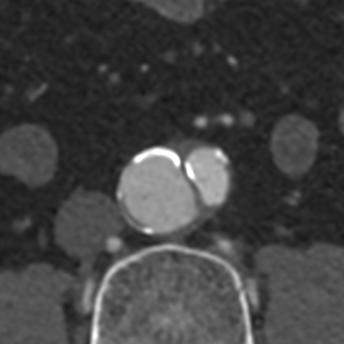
Axial CT angiogram image of the abdomen.
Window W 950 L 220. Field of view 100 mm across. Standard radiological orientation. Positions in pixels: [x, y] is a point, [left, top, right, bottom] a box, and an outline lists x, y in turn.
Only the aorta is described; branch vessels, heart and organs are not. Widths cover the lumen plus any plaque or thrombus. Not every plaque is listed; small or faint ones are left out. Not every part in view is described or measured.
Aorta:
Abdominal aorta [117, 140, 229, 235]: dissection, with two lumens, measuring 35 by 26 mm. True lumen: [212, 180], on the left side. False lumen: outline [150, 158, 162, 158, 178, 172, 185, 172, 197, 207, 197, 214, 185, 226, 174, 230, 165, 224, 158, 227, 134, 219, 127, 212, 120, 191, 122, 179, 130, 167], on the right posterior side, near 310 HU. Non-calcified plaque or thrombus: outline [177, 140, 192, 140, 200, 146, 181, 158, 169, 146], on the anterior side, near 50 HU. Calcified plaque: [175, 158], on the anterior side; [218, 153], along the left anterior wall.
IMPRESSION
Dissection of the abdominal aorta. Aortic wall calcification.